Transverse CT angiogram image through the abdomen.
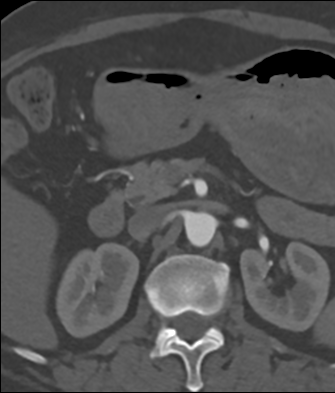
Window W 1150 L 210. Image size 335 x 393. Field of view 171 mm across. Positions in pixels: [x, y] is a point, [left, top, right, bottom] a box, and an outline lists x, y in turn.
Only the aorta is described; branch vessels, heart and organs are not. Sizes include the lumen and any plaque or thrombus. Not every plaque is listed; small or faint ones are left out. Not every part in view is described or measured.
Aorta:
Abdominal aorta [183, 211, 216, 245]: unremarkable, 19 x 17 mm.
Conclusion:
Normal aorta here.